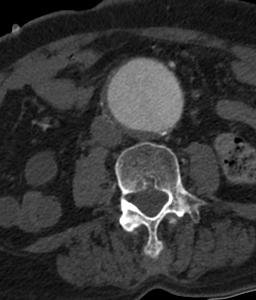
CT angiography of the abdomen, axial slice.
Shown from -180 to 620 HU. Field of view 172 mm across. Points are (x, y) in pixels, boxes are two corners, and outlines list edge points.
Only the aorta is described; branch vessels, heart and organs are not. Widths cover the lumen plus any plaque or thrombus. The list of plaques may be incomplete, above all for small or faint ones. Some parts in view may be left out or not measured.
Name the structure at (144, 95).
Contrast-filled lumen of the abdominal aorta.
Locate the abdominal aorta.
(102, 58)-(183, 139).
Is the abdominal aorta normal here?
Aneurysmal.
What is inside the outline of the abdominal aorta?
Contrast-filled lumen: about 250 HU. Non-calcified plaque or thrombus: (141, 135), on the right posterior side. Calcified plaque: (164, 133), along the left posterior wall.
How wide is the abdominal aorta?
Diameter about 55 mm.